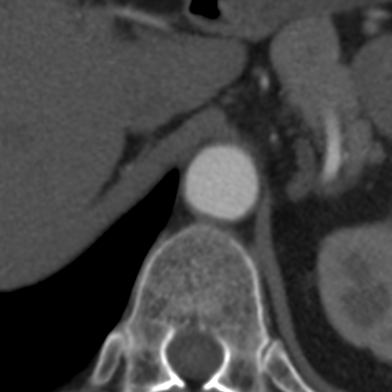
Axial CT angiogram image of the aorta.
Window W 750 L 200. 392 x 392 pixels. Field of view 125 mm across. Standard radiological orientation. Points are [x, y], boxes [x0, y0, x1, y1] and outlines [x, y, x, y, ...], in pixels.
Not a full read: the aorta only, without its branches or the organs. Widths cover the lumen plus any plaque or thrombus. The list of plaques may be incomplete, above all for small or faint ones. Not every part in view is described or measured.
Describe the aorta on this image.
Aorta [186, 145, 256, 217]: no aneurysm, dissection or stenosis, about 23 mm across.